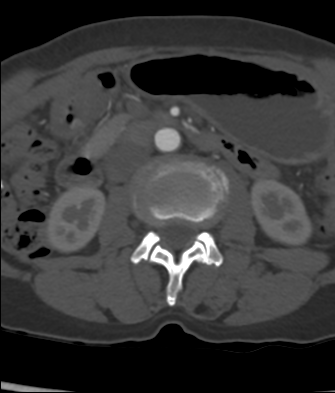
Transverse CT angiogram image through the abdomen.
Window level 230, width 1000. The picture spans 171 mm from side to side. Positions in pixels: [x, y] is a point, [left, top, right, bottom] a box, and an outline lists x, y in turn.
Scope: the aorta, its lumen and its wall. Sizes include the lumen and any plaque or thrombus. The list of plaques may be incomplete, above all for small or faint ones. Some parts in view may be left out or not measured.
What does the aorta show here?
Abdominal aorta outline [163, 128, 171, 128, 177, 132, 180, 138, 180, 148, 176, 152, 164, 151, 156, 144, 156, 132]: not aneurysmal, dissected or narrowed, 15 x 12 mm. Contrast-filled lumen: near 380 HU.